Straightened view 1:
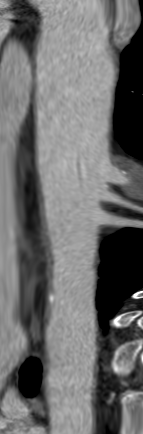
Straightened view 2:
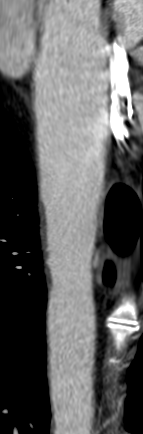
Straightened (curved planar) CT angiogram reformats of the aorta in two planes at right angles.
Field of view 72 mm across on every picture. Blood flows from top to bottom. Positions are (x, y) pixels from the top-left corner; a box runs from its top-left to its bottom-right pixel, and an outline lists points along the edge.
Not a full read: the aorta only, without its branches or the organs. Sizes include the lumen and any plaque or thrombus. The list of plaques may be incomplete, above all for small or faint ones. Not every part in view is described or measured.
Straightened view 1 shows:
Aorta from the ascending part to the descending thoracic part outline (30, 0) (103, 0) (114, 73) (105, 136) (113, 168) (105, 182) (105, 200) (97, 204) (102, 212) (91, 265) (95, 348) (90, 433) (51, 433) (47, 330) (52, 311) (44, 300) (49, 288) (54, 291) (55, 256) (37, 144) (37, 53) (43, 16): borderline calibre in the ascending part; not dissected or narrowed, greatest width here about 38 mm. Wall calcification: (51, 298).
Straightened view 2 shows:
Aorta from the ascending part to the descending thoracic part outline (46, 0) (98, 0) (100, 35) (106, 41) (110, 124) (104, 146) (102, 186) (95, 210) (89, 267) (94, 321) (90, 433) (55, 433) (47, 300) (51, 298) (54, 285) (48, 260) (46, 207) (42, 199) (34, 80) (35, 59) (40, 54) (44, 32) (42, 12): borderline calibre in the ascending part; not dissected or narrowed, greatest width here about 37 mm.
Summary:
Borderline calibre of the ascending aorta. Atherosclerosis, with calcified plaque.